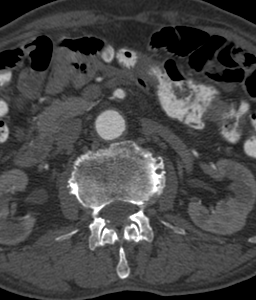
Axial CT angiogram image of the abdomen.
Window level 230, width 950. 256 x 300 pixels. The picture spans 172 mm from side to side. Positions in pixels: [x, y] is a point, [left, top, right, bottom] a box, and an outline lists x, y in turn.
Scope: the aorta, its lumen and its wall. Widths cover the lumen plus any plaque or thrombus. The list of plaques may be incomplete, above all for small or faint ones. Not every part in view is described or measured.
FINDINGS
Abdominal aorta [96, 111, 124, 139]: not aneurysmal, dissected or narrowed, about 19 mm across.
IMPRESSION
No aneurysm, dissection or stenosis here.